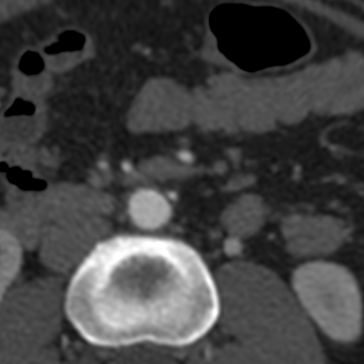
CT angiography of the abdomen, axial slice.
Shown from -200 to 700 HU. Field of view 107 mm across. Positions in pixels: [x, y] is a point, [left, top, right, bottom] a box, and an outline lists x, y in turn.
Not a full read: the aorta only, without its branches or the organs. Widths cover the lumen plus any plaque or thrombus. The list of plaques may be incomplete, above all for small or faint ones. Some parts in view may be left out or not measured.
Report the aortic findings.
Abdominal aorta [130, 192, 168, 225]: unremarkable, 12 x 10 mm.